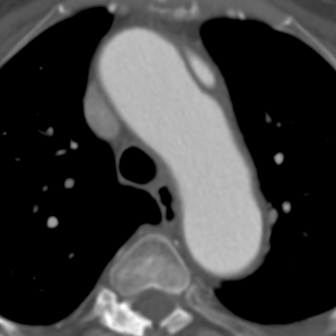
Axial CT angiogram image of the upper chest.
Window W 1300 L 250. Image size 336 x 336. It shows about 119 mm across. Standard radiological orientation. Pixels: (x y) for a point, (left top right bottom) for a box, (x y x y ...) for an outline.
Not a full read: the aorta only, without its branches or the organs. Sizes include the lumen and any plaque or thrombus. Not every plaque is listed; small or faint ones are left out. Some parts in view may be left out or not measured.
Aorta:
Aortic arch outline (129 29 144 29 166 41 188 44 211 63 219 75 222 116 249 171 251 194 260 213 258 249 255 256 235 272 212 272 193 256 184 232 184 202 180 186 169 164 123 118 102 82 101 56 106 45): partly aneurysmal, cut lengthwise, about 35 mm wide. Non-calcified plaque or thrombus: outline (190 69 207 86 214 83 212 73 217 72 222 88 220 103 199 89 189 75).
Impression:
Aneurysm in part of the aortic arch.